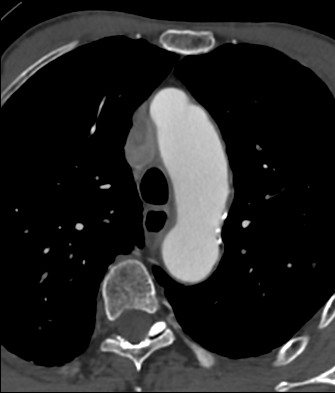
CT angiography of the upper chest, axial slice.
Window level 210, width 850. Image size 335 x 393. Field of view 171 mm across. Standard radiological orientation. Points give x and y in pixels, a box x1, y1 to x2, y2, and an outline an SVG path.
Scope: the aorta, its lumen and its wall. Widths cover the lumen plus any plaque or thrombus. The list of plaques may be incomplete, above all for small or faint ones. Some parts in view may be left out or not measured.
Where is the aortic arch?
x1=151 y1=89 x2=230 y2=281.
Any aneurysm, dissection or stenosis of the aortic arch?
Single lumen, without aneurysm or stenosis.
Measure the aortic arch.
Seen along its length, about 30 mm in width.
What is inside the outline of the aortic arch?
Patent lumen: near 400 HU. Wall calcification: (x=219, y=241); (x=224, y=216).